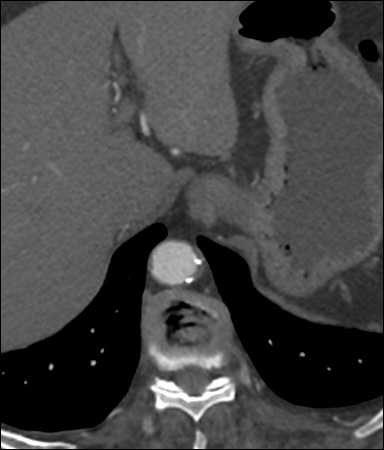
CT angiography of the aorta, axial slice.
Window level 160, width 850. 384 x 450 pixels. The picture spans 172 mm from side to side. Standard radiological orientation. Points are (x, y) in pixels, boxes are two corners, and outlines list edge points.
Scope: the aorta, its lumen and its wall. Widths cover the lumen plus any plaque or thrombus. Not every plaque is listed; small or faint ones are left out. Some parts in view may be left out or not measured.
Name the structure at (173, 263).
Lumen of the aorta.
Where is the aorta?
(153, 243)-(200, 282).
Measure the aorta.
21 x 18 mm.
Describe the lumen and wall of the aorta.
Lumen: near 300 HU. Calcified plaque: (188, 280), on the left posterior side; (197, 261), on the left side.
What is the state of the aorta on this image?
No aneurysm, dissection or stenosis.